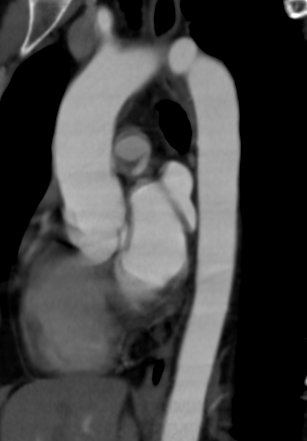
Oblique sagittal (candy-cane) CT angiogram reformat of the thoracic aorta.
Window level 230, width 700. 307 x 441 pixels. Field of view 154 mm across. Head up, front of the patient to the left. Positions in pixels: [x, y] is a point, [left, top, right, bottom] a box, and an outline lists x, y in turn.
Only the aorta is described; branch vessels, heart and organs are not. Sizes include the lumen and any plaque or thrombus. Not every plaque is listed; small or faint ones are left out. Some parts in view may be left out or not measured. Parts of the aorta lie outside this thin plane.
FINDINGS
Aorta from the ascending part to the arch outline [98, 29, 109, 29, 119, 49, 138, 47, 154, 51, 157, 66, 130, 93, 114, 121, 111, 173, 121, 190, 125, 224, 68, 224, 55, 173, 56, 127, 68, 89, 104, 43, 104, 36]: not aneurysmal, dissected or narrowed, only partly in this plane.
Aorta from the arch to the diaphragm outline [180, 39, 190, 39, 198, 55, 208, 57, 220, 64, 231, 78, 234, 88, 239, 144, 235, 244, 228, 300, 204, 392, 197, 439, 161, 440, 176, 382, 180, 353, 194, 305, 198, 269, 197, 118, 187, 74, 172, 71, 167, 60, 167, 54, 172, 45]: normal, only partly in this plane.
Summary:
No aneurysm, dissection or stenosis here.